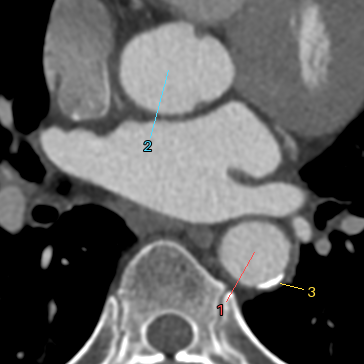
Transverse CT angiography image through the chest.
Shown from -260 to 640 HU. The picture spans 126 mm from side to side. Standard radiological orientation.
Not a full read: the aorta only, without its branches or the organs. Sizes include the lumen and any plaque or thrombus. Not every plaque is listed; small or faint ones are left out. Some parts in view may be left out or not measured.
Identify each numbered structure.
1. Patent lumen of the descending thoracic aorta.
2. Patent lumen of the proximal ascending aorta.
3. Calcified plaque in the descending thoracic aorta.
No dissection or stenosis here. Atherosclerosis, with aortic wall calcification.